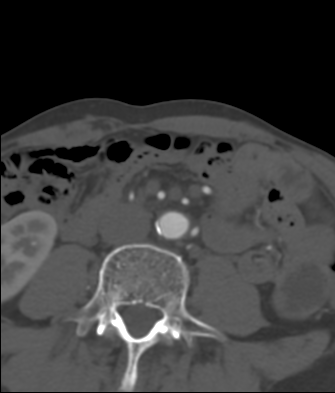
CT angiography of the abdomen, axial slice.
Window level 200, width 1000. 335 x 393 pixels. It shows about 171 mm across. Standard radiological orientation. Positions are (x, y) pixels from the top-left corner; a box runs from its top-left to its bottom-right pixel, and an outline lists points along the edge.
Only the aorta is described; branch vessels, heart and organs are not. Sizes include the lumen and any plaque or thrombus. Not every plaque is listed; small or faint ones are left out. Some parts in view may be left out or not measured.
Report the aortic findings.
Abdominal aorta (156, 214)-(186, 236): single lumen, without aneurysm or stenosis, short axis about 12 mm (oblique cut). Patent lumen: about 370 HU. Wall calcification: (158, 229), along the right wall.